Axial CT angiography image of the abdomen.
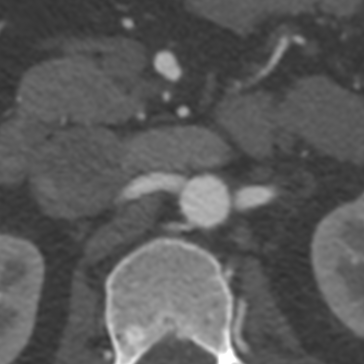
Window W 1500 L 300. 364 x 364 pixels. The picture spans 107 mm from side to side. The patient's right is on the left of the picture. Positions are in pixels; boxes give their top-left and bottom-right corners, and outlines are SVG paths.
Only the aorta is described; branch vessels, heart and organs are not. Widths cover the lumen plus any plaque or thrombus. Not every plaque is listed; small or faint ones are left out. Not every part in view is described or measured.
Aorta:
Abdominal aorta x1=177 y1=176 x2=233 y2=227: unremarkable, about 16 mm across.
Summary:
Normal aorta here.